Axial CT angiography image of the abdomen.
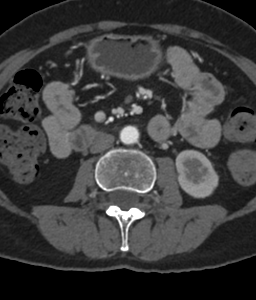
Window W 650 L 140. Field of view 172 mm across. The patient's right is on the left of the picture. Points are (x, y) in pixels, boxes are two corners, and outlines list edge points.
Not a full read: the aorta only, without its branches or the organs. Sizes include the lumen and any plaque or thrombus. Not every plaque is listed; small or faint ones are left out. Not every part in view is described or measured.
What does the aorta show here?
Abdominal aorta outline (127, 126) (133, 126) (137, 130) (138, 137) (135, 142) (124, 143) (121, 140) (120, 133): unremarkable, about 13 mm across. Contrast-filled lumen: about 350 HU.